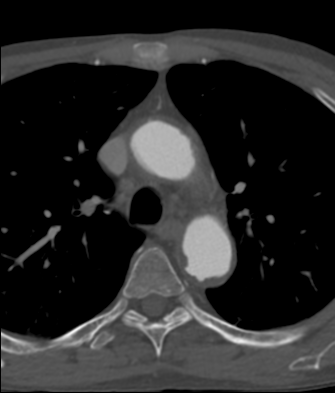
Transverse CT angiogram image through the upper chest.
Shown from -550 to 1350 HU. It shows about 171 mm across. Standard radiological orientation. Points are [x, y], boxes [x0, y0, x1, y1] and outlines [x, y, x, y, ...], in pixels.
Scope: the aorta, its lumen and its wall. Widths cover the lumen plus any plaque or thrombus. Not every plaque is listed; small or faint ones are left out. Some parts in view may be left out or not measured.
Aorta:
Aortic arch [126, 114, 197, 182]: mild dilatation, short axis about 35 mm (oblique cut). Patent lumen: [162, 149]. Non-calcified wall material: [136, 125], on the right anterior side; [136, 166], along the right posterior wall; [171, 120], along the left anterior wall.
Descending aorta [176, 215, 233, 286]: single lumen, without aneurysm or stenosis, short axis about 29 mm (oblique cut). Non-calcified wall material: outline [178, 246, 181, 247, 186, 258, 184, 270, 194, 276, 198, 282, 210, 278, 220, 278, 221, 280, 213, 285, 202, 286, 186, 279, 177, 266], on the right posterior side, near 50 HU.
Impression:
Mild dilatation of the aortic arch. Non-calcified plaque or thrombus.